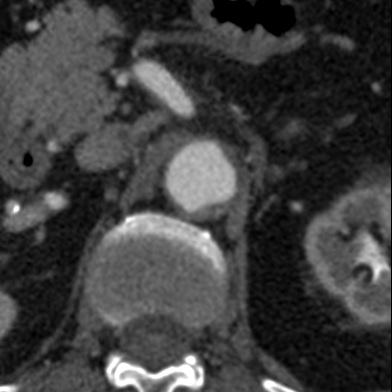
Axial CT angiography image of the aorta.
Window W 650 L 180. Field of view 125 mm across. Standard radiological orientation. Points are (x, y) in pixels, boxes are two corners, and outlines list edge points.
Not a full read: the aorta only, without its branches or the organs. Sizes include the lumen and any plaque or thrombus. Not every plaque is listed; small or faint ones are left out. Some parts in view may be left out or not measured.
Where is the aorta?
Outline (201, 140) (225, 144) (238, 157) (242, 168) (236, 201) (212, 219) (189, 214) (176, 202) (168, 187) (168, 171) (174, 157) (185, 146).
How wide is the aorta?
About 25 mm across.
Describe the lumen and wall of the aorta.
Patent lumen: outline (195, 142) (212, 142) (221, 151) (234, 170) (234, 191) (225, 200) (187, 210) (168, 187) (168, 171) (174, 157). Non-calcified plaque or thrombus: (211, 207), on the posterior side; (231, 158), on the left anterior side.
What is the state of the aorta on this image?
No aneurysm, dissection or stenosis.